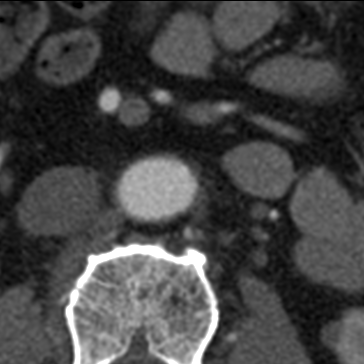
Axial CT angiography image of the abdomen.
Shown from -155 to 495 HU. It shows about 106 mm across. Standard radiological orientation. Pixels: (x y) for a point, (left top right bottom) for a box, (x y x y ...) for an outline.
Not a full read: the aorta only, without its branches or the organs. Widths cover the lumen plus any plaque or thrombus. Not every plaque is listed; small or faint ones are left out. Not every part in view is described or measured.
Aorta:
Abdominal aorta outline (147 159 173 159 189 170 196 180 196 192 184 211 145 220 131 215 121 205 121 176 134 163): single lumen, without aneurysm or stenosis, short axis about 18 mm (oblique cut).
IMPRESSION
No aneurysm, dissection or stenosis here.